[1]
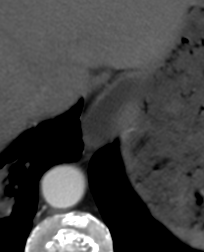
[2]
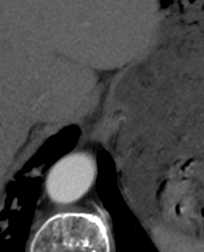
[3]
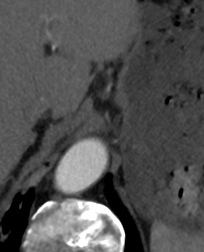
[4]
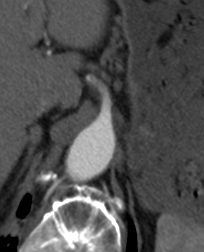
Consecutive axial CT angiography images running from head to feet.
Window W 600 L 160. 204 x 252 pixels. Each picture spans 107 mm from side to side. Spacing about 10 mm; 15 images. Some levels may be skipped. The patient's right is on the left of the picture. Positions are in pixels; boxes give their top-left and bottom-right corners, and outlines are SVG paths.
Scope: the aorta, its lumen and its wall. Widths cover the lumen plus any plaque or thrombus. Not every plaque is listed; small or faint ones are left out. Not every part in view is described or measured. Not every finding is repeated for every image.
Image 3. Aorta outline M89 138L97 139L105 147V168L85 188L76 192H63L56 185L55 179L59 162L73 145L82 139Z: single lumen, without aneurysm or stenosis, about 22 mm wide, cut at a slant.
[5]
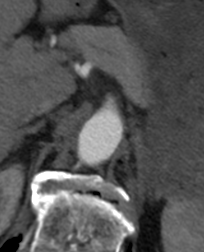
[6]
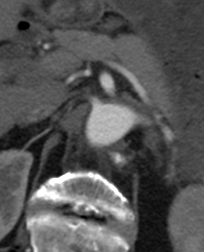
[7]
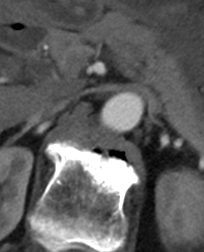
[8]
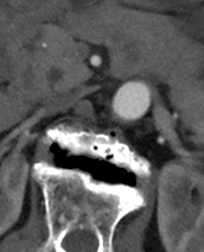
Image 5. Abdominal aorta outline M98 111L113 114L121 121L122 137L117 147L106 159L100 163L88 164L79 155L78 134L86 121Z: single lumen, without aneurysm or stenosis, about 21 mm wide, cut at a slant.
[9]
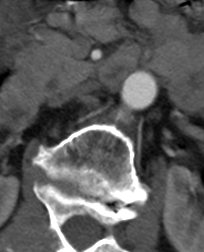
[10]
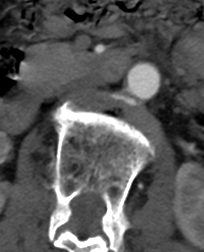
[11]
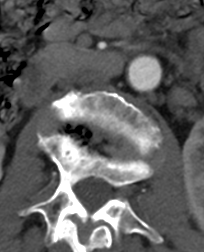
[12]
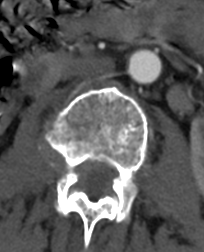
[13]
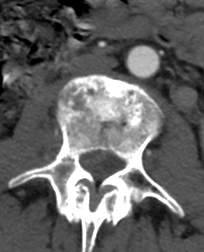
Image 13. Abdominal aorta outline M136 46H147L154 50L159 57L158 68L150 76L139 77L128 67V55Z: no aneurysm, dissection or stenosis, measuring 17 by 17 mm.
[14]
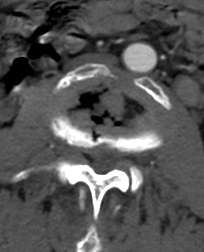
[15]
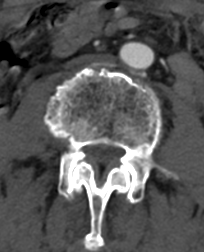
Image 14. Abdominal aorta outline M132 44H144L154 50L155 64L147 71H132L125 64L124 51Z: not aneurysmal, dissected or narrowed, measuring 18 by 15 mm.
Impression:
No aneurysm, dissection or stenosis on these images.